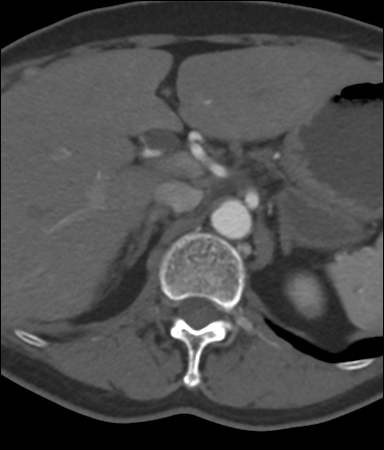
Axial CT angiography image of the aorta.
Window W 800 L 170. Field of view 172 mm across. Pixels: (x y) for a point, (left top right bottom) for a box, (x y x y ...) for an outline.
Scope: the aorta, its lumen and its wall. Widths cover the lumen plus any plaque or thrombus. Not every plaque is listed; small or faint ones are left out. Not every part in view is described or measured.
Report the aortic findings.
Aorta outline (230 201 236 201 248 215 248 230 240 236 228 236 213 224 213 215): not aneurysmal, dissected or narrowed, 16 x 16 mm. Lumen: about 340 HU.